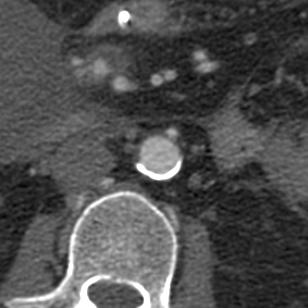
Axial CT angiography image of the abdomen.
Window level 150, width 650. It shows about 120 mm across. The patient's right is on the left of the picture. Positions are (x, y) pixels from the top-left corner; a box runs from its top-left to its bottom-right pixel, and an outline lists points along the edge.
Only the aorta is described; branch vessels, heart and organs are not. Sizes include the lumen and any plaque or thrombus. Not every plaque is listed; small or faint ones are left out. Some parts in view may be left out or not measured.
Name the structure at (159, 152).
Patent lumen of the abdominal aorta.
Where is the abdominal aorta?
(136, 137)-(181, 179).
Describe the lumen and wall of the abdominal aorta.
Patent lumen: outline (150, 137) (164, 137) (178, 150) (174, 164) (170, 164) (164, 172) (154, 171) (153, 165) (146, 165) (139, 155) (141, 146), about 240 HU. Calcified plaque: (172, 172), along the left posterior wall.
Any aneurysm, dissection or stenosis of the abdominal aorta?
No aneurysm, dissection or stenosis.
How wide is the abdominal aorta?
Measuring 18 by 17 mm.